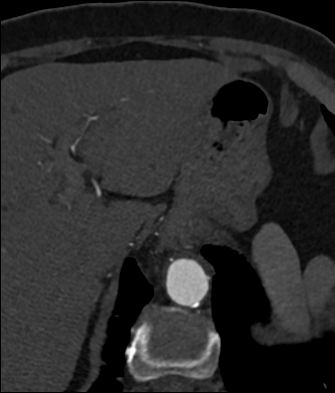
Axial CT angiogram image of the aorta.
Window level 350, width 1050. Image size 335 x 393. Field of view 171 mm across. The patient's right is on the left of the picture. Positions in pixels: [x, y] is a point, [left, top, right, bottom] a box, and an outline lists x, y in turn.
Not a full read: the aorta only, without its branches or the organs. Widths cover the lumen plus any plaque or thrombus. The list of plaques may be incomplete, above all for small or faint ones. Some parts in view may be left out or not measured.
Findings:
Aorta [166, 258, 209, 307]: no aneurysm, dissection or stenosis, 26 x 22 mm. Calcified plaque: [196, 304], along the posterior wall.
IMPRESSION
No aneurysm, dissection or stenosis here. Atherosclerosis, with calcified plaque.